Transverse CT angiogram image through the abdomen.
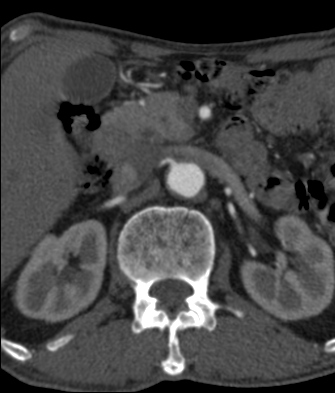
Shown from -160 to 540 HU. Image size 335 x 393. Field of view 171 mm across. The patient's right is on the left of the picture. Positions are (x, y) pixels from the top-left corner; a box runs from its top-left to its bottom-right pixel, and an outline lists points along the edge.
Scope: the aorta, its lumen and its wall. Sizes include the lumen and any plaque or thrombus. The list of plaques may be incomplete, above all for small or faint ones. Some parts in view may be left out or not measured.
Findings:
Abdominal aorta (168, 164)-(203, 195): not aneurysmal, dissected or narrowed, about 18 mm across. Contrast-filled lumen: about 360 HU.
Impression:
No aneurysm, dissection or stenosis here.